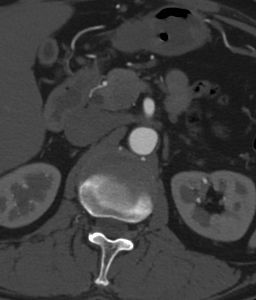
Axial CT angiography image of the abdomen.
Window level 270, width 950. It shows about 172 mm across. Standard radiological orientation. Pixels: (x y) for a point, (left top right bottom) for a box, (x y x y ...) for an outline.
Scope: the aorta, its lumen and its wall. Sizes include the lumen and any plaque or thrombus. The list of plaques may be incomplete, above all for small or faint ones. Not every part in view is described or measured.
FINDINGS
Abdominal aorta (130 128 156 154): not aneurysmal, dissected or narrowed, 19 x 18 mm.
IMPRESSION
No aneurysm, dissection or stenosis here.